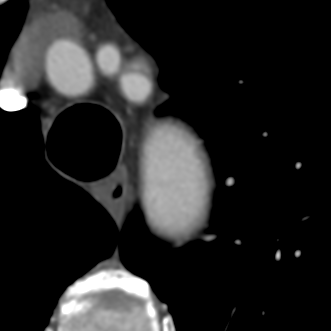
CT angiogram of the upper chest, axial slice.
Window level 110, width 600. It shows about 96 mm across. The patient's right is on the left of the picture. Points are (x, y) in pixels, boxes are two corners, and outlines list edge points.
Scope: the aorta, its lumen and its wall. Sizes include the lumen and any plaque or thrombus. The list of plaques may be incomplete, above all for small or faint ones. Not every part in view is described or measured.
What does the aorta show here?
[{"segment": "aortic arch", "location": "(145, 130)-(199, 221)", "finding": "single lumen, without aneurysm or stenosis", "size": "cut off-center by this plane", "lumen": "near 210 HU"}]